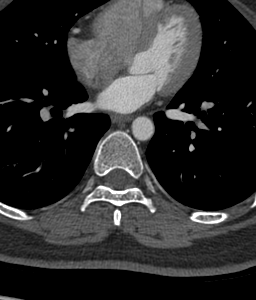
Transverse CT angiography image through the chest.
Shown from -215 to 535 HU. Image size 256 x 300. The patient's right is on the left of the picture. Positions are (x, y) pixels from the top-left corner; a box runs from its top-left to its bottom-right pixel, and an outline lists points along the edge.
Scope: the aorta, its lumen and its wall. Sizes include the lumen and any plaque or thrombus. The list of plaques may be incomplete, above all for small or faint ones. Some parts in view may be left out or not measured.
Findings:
Descending aorta outline (138, 117) (145, 117) (152, 124) (152, 133) (146, 139) (139, 139) (133, 133) (132, 125): no aneurysm, dissection or stenosis. Lumen: near 280 HU.
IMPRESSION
No aneurysm, dissection or stenosis here.